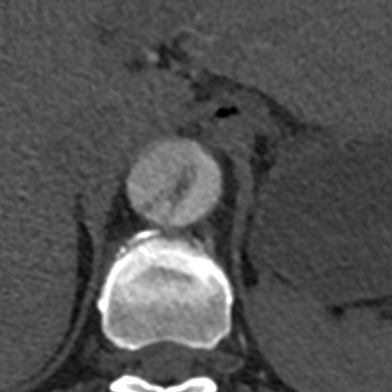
Transverse CT angiography image through the aorta.
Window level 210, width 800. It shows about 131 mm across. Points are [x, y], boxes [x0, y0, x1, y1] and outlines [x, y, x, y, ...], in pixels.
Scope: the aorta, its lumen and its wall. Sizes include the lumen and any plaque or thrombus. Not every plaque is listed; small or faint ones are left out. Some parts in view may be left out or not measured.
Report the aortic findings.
Aorta [128, 142, 219, 225]: dissection, measuring 31 by 28 mm. True lumen: [159, 210], on the right posterior side. False lumen: [151, 173], near 240 HU.